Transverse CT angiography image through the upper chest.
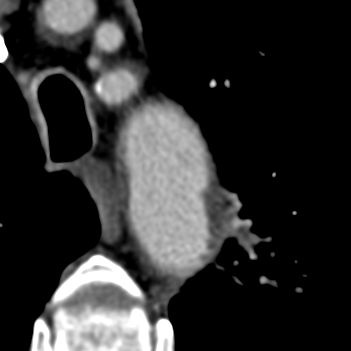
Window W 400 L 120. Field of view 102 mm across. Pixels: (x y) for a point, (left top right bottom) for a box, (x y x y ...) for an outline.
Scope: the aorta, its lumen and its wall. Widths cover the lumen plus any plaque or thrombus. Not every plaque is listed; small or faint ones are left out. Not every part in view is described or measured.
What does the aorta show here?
Aortic arch outline (133 102 175 107 198 130 205 151 219 167 215 205 224 227 224 245 212 260 187 276 163 271 142 248 130 224 130 187 121 133): not aneurysmal, dissected or narrowed, cut lengthwise, about 25 mm wide. Patent lumen: near 190 HU. Non-calcified wall material: outline (209 156 219 167 219 177 212 188 217 216 224 227 224 245 217 254 209 248 211 234 204 202 204 192 211 187 206 162).